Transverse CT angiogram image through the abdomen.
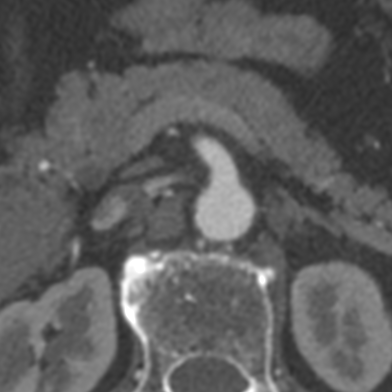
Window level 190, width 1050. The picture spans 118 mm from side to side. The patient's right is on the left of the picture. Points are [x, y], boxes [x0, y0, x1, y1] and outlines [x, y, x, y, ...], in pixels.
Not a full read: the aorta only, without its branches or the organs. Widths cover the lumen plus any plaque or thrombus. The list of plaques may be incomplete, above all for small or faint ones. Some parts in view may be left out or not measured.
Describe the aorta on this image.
Abdominal aorta [198, 180, 251, 237]: single lumen, without aneurysm or stenosis, 18 x 16 mm.